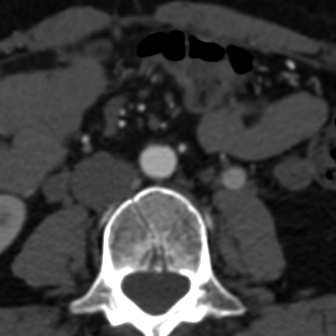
Transverse CT angiogram image through the abdomen.
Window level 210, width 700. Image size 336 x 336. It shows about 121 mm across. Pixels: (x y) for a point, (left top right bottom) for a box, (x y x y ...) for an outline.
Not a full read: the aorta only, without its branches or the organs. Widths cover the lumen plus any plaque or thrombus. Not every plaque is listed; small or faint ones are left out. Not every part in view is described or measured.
Aorta:
Abdominal aorta outline (149 148 167 148 173 154 173 167 167 175 151 175 143 169 141 156): normal, 12 x 10 mm.
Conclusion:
Normal aorta here.